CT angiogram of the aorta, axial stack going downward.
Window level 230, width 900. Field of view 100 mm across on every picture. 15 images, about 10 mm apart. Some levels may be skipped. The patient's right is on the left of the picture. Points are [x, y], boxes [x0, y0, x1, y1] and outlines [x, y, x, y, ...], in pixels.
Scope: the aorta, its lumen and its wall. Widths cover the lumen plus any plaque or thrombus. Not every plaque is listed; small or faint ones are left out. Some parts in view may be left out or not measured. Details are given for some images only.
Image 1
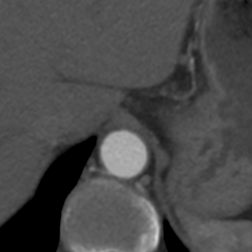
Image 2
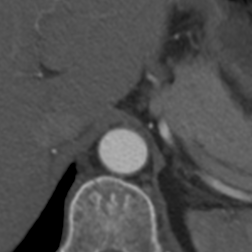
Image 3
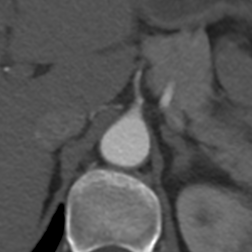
Image 1. Aorta [102, 133, 144, 176]: single lumen, without aneurysm or stenosis, 18 x 17 mm.
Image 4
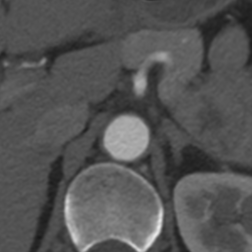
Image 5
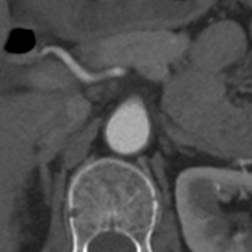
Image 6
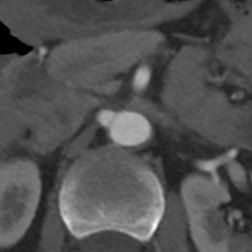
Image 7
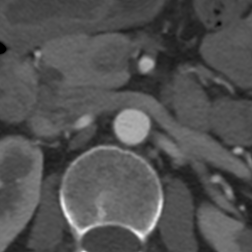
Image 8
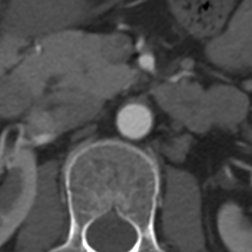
Image 7. Abdominal aorta [117, 111, 148, 140]: no aneurysm, dissection or stenosis, 13 x 12 mm.
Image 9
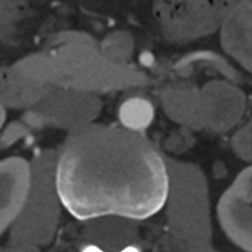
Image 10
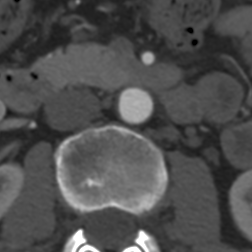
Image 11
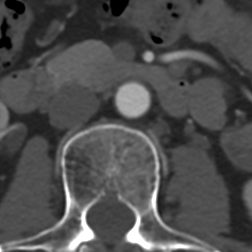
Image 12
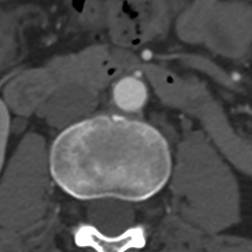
Image 12. Abdominal aorta [115, 79, 144, 108]: not aneurysmal, dissected or narrowed, 12 x 12 mm.
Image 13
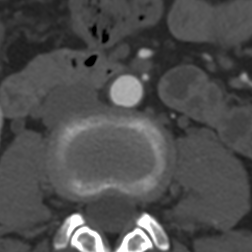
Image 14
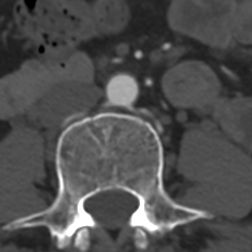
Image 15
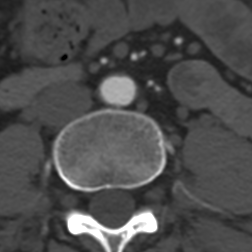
Image 15. Abdominal aorta [103, 77, 133, 103]: single lumen, without aneurysm or stenosis, measuring 13 by 11 mm.
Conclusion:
No aneurysm, dissection or stenosis on these images.